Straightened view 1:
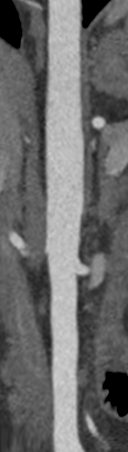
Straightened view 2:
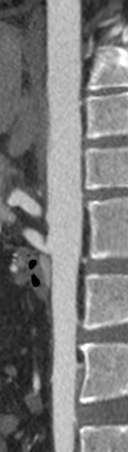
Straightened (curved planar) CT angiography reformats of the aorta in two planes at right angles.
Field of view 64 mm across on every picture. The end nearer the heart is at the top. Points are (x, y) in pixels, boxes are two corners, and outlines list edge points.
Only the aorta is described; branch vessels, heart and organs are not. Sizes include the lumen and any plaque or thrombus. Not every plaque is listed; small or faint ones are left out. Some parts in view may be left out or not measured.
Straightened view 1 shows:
Aorta from the descending thoracic part to the abdominal part outline (50, 0) (81, 0) (76, 259) (82, 270) (74, 280) (73, 312) (74, 429) (81, 451) (55, 451) (54, 437) (54, 292) (46, 253): normal, greatest width here about 18 mm.
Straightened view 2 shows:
Aorta from the descending thoracic part to the abdominal part outline (49, 0) (78, 0) (81, 27) (83, 230) (73, 282) (71, 451) (56, 451) (53, 418) (53, 258) (45, 249): unremarkable, greatest width here about 16 mm.
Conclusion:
Normal aorta here.